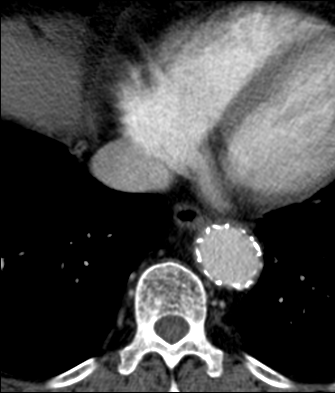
Axial CT angiography image of the chest.
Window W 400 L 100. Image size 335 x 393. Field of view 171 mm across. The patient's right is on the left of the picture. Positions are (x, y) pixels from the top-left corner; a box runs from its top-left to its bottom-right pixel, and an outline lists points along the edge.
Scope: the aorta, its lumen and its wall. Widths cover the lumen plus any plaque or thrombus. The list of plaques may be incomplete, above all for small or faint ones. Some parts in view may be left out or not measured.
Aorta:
Descending aorta (199, 228)-(258, 282): single lumen, without aneurysm or stenosis, short axis about 26 mm (oblique cut).
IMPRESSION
No aneurysm, dissection or stenosis here.